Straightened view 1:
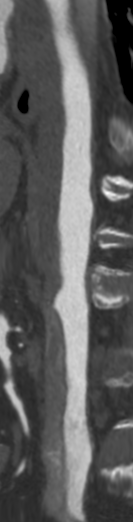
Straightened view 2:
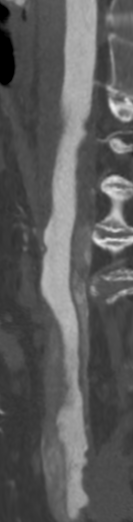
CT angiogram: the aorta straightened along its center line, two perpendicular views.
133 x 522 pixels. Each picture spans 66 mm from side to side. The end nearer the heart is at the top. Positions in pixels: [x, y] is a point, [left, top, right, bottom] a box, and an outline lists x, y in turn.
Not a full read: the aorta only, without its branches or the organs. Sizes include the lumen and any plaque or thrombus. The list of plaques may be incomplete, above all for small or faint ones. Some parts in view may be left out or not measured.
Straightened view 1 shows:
Aorta from the descending thoracic part to the abdominal part [31, 0, 100, 521]: dissection, up to about 30 mm wide on this picture. True lumen: outline [45, 0, 68, 0, 69, 22, 88, 74, 91, 100, 93, 212, 85, 268, 85, 417, 92, 449, 81, 504, 84, 521, 68, 516, 66, 509, 65, 343, 60, 316, 53, 307, 61, 286, 57, 221, 65, 112, 55, 26], about 710 HU. False lumen: [50, 160]; [84, 15]; [93, 148].
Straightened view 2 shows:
Aorta from the descending thoracic part to the abdominal part [28, 0, 100, 521]: dissection, up to about 32 mm wide on this picture. True lumen: [75, 101]. False lumen: [49, 40]; [52, 448].
Summary:
Dissection of the descending thoracic aorta and abdominal aorta.